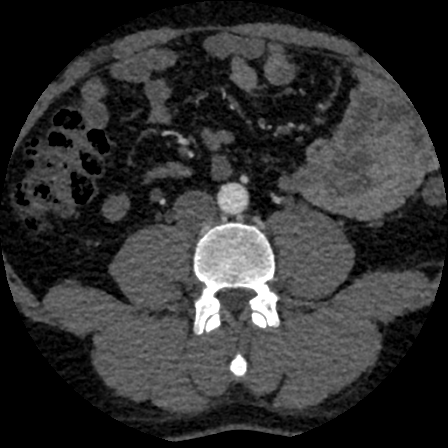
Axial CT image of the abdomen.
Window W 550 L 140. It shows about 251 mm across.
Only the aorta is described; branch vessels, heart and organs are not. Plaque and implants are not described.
Aortic parts shown: abdominal aorta.
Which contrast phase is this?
Contrast-enhanced, arterial phase. Attenuation in the aorta is near 260 HU.
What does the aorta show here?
Normal aorta.